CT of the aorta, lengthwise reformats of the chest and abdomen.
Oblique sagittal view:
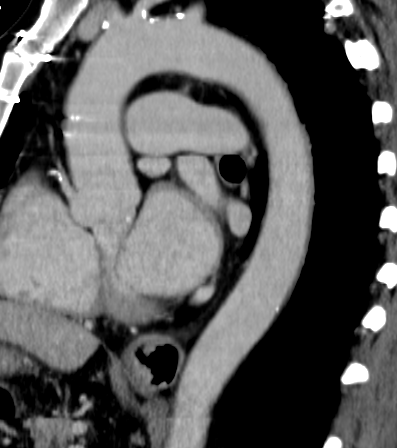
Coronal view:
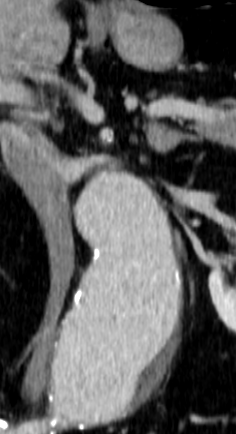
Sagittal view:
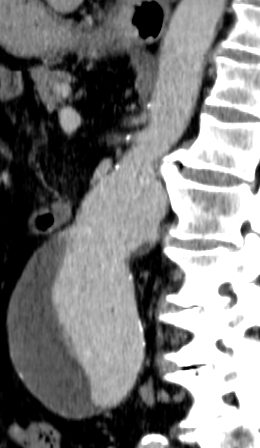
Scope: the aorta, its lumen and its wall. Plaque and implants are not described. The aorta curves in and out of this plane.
This is a venous-phase CT. The aortic blood measures about 170 HU.